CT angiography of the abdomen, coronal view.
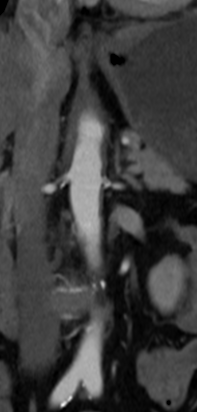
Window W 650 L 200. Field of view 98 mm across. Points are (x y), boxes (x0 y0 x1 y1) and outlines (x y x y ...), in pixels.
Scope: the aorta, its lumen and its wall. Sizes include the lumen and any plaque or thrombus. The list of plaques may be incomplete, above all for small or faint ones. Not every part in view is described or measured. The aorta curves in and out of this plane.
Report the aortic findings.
Abdominal aorta (69 114 103 256): not aneurysmal, dissected or narrowed, only partly in this plane.